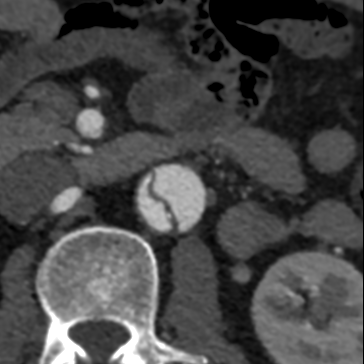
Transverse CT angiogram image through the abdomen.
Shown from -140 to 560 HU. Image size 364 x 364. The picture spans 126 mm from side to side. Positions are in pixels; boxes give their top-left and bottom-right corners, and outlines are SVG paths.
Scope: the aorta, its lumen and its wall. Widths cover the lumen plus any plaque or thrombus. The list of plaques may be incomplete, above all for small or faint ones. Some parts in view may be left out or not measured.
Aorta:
Abdominal aorta x1=140 y1=166 x2=204 y2=229: dissection, measuring 23 by 22 mm. True lumen: (x=156, y=215), along the right posterior wall, near 360 HU. False lumen: (x=181, y=189), along the left anterior wall, near 340 HU.
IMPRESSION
Dissection of the abdominal aorta.